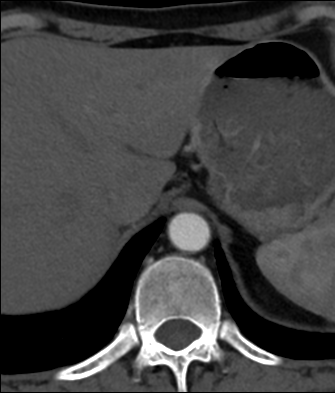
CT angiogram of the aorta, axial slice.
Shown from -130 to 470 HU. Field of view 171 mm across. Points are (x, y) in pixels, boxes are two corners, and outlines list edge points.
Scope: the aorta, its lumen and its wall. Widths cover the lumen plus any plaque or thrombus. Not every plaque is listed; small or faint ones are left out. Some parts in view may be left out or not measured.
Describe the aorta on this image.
Aorta (170, 215)-(207, 249): single lumen, without aneurysm or stenosis, 20 x 18 mm. Lumen: near 280 HU.